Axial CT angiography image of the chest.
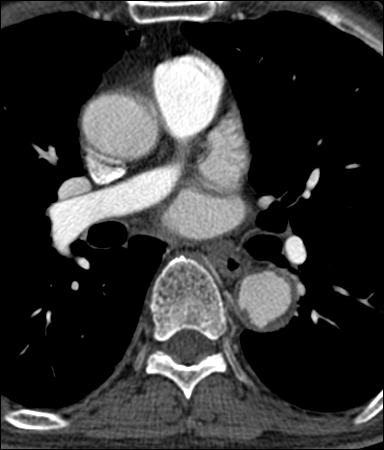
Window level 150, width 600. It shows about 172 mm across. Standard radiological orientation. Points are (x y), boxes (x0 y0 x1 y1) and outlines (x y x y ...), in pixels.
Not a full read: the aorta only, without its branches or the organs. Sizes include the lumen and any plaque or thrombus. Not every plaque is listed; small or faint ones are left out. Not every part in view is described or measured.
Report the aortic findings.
Proximal ascending aorta: (83 95 156 161)
- finding: no aneurysm, dissection or stenosis
- size: 34 x 30 mm
- lumen: near 260 HU
Descending thoracic aorta: (236 267 293 326)
- finding: not aneurysmal, dissected or narrowed
- size: measuring 26 by 26 mm
- lumen: outline (265 272 272 272 288 285 290 302 283 312 260 326 252 321 248 310 240 306 239 298 243 281 248 276 264 276), near 250 HU
- non-calcified wall material: (244 312), on the right posterior side; (261 270), on the anterior side